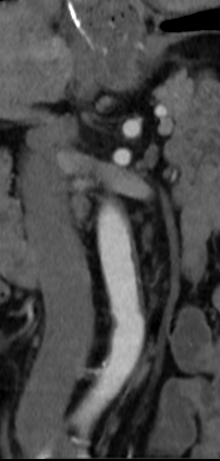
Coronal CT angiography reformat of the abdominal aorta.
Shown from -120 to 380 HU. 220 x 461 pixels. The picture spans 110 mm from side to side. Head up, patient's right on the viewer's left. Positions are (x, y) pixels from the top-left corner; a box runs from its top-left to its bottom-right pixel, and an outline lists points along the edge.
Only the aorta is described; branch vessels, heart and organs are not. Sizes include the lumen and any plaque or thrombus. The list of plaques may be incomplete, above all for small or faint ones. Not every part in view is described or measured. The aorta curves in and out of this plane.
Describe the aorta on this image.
Abdominal aorta outline (107, 198) (121, 204) (134, 231) (144, 315) (134, 366) (96, 412) (89, 409) (96, 407) (89, 399) (104, 358) (112, 352) (110, 331) (115, 316) (103, 275) (97, 224) (104, 209) (101, 201): not aneurysmal, dissected or narrowed, up to about 18 mm wide on this picture. Non-calcified plaque or thrombus: outline (107, 198) (112, 198) (116, 203) (121, 204) (123, 214) (128, 218) (127, 224) (110, 204) (102, 206) (101, 201); outline (128, 226) (133, 231) (132, 240) (138, 256) (135, 261) (131, 257); outline (137, 283) (140, 285) (139, 289) (144, 298) (143, 314) (139, 310).